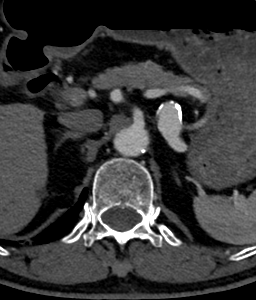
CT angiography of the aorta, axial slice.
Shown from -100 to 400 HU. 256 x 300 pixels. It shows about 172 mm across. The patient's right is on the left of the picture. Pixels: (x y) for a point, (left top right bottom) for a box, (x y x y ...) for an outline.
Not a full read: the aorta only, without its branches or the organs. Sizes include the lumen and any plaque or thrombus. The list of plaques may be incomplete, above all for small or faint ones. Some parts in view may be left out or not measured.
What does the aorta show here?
Aorta: (115 126 147 154)
- finding: single lumen, without aneurysm or stenosis
- size: measuring 22 by 19 mm
- lumen: near 210 HU
- wall calcification: (143 151), on the left posterior side